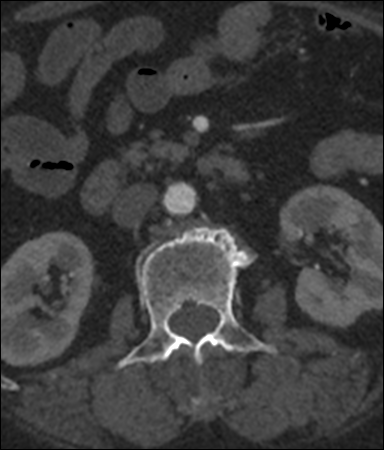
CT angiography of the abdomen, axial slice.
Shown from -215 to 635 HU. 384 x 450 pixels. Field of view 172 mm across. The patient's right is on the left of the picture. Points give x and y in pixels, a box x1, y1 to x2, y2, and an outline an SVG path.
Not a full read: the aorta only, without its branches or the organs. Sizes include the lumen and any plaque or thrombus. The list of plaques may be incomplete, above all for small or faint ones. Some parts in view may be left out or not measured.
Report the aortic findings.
Abdominal aorta x1=164 y1=183 x2=195 y2=212: not aneurysmal, dissected or narrowed, about 14 mm across.